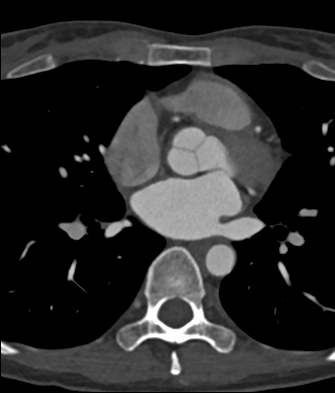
Transverse CT angiography image through the chest.
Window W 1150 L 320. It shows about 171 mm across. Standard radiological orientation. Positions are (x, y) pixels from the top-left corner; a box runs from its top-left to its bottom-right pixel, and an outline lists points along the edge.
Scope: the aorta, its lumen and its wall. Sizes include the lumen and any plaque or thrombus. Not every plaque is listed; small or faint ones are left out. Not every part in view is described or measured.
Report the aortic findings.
[{"segment": "descending thoracic aorta", "location": "(207, 246)-(232, 274)", "finding": "single lumen, without aneurysm or stenosis", "size": "measuring 16 by 13 mm", "lumen": "about 460 HU"}]